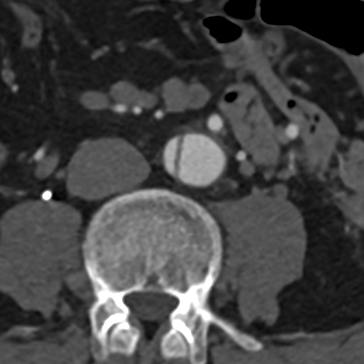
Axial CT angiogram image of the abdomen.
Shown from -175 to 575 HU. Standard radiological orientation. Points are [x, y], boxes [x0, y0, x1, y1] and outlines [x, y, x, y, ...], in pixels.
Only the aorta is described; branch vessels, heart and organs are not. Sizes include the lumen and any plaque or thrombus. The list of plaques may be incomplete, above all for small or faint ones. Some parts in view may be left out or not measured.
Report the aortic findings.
Abdominal aorta [163, 132, 226, 186]: dissection. True lumen: outline [172, 137, 178, 139, 171, 155, 173, 167, 178, 172, 176, 176, 171, 175, 163, 163, 163, 151], along the right wall. False lumen: outline [187, 132, 210, 137, 224, 151, 226, 163, 222, 171, 214, 182, 205, 186, 184, 184, 174, 167, 174, 147], about 310 HU.